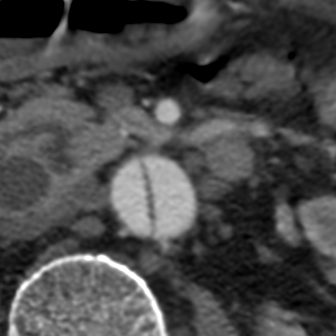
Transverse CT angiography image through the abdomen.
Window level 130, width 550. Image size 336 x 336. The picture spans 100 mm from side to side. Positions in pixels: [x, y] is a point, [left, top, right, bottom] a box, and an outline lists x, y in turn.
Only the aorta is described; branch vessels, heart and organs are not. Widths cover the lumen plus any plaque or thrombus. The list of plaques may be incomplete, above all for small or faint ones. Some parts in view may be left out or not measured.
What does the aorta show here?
Abdominal aorta [115, 160, 193, 235]: dissection, 26 x 22 mm. True lumen: [129, 195], on the right side. False lumen: outline [148, 160, 174, 164, 193, 188, 193, 221, 174, 235, 158, 232, 156, 194], on the left side, near 240 HU.